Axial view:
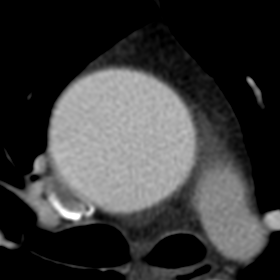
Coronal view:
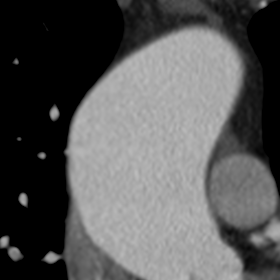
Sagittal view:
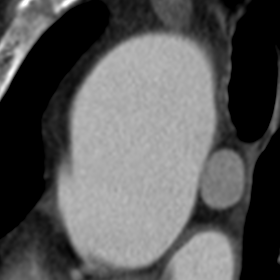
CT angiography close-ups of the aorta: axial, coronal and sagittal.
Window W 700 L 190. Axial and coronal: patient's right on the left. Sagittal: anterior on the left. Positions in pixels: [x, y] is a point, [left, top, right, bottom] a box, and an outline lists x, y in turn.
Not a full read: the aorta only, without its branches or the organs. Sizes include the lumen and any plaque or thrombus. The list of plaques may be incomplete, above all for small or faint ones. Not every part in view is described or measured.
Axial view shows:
Ascending aorta [49, 69, 195, 213]: aneurysmal.
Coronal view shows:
Aorta from the ascending part to the arch [67, 27, 241, 243]: aneurysm.
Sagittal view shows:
Ascending aorta [58, 32, 215, 231]: aneurysmal.
Summary:
Aneurysm of the ascending aorta and aortic arch.